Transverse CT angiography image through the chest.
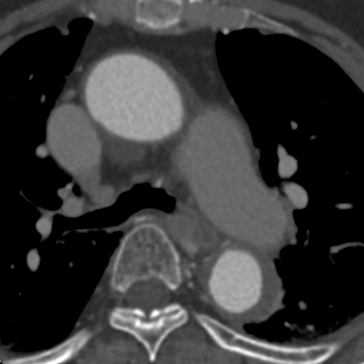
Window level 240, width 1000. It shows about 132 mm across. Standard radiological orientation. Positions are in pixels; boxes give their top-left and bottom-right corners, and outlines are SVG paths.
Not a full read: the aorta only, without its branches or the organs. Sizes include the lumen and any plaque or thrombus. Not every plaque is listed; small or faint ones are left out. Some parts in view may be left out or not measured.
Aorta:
Ascending aorta x1=85 y1=46 x2=193 y2=148: not aneurysmal, dissected or narrowed, about 33 mm wide, cut at a slant. Contrast-filled lumen: outline M125 53L139 55L154 63L177 89L182 107L180 126L159 139L123 137L108 130L89 111L85 88L91 72L104 59Z, near 370 HU. Non-calcified wall material: outline M178 129L182 133L166 145L143 148L132 144L134 140H160Z, on the left posterior side; outline M127 46L154 52L188 82L193 109L185 128L181 126L183 107L176 85L165 71L145 56L117 52Z, on the left anterior side.
Descending thoracic aorta x1=205 y1=243 x2=280 y2=321: not aneurysmal, dissected or narrowed, measuring 29 by 27 mm. Contrast-filled lumen: outline M226 250H242L252 256L261 275L258 300L240 312H231L220 306L209 288L211 280L215 282L220 278L215 265Z. Non-calcified wall material: (x=270, y=289), along the left wall, near 50 HU.
IMPRESSION
No aneurysm, dissection or stenosis here. Atherosclerosis, with non-calcified plaque or thrombus.